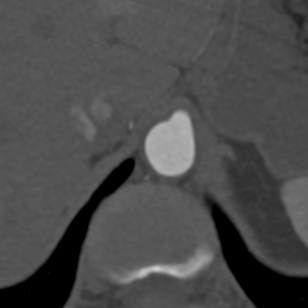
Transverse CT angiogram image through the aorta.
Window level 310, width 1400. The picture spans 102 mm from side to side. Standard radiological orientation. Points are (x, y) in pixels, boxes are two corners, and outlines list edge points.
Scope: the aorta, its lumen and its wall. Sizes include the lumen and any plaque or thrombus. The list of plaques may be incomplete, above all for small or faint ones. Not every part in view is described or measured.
FINDINGS
Aorta (146, 114)-(192, 173): no aneurysm, dissection or stenosis, about 16 mm wide, cut at a slant. Patent lumen: near 510 HU.
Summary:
No aneurysm, dissection or stenosis here.